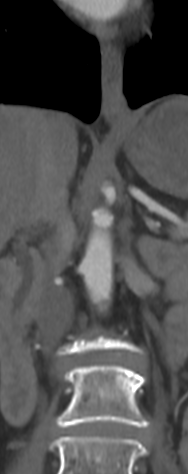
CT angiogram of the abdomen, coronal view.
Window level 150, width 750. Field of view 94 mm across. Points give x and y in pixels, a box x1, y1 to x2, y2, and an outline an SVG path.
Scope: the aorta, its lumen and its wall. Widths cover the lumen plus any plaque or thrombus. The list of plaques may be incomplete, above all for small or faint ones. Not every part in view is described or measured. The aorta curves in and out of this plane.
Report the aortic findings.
Abdominal aorta: x1=84 y1=235 x2=110 y2=296
- finding: single lumen, without aneurysm or stenosis
- size: up to about 12 mm wide on this picture